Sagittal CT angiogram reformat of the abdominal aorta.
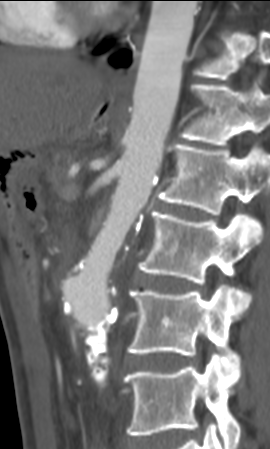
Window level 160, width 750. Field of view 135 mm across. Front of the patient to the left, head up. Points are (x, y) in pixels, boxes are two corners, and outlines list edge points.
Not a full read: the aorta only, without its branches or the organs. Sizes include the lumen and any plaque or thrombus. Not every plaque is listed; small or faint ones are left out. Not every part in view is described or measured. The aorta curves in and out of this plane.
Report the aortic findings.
Aorta from the descending thoracic part to the abdominal part: outline (153, 1) (199, 1) (200, 9) (190, 32) (190, 58) (185, 64) (185, 74) (180, 75) (175, 106) (163, 140) (156, 170) (159, 178) (139, 210) (143, 221) (124, 257) (99, 232) (109, 214) (118, 184) (116, 163) (125, 151) (124, 135) (130, 124) (129, 113) (134, 104)
- finding: not aneurysmal, dissected or narrowed
- size: greatest width here about 24 mm
- non-calcified wall material: outline (129, 228) (133, 232) (132, 239) (123, 248) (122, 253) (119, 249)
- calcified plaque: (138, 226); (155, 180)
Abdominal aorta: outline (98, 233) (125, 258) (108, 273) (117, 290) (112, 298) (117, 317) (103, 337) (106, 359) (101, 362) (87, 356) (90, 343) (72, 328) (70, 323) (77, 321) (65, 314) (59, 284) (91, 249)
- finding: aneurysm
- size: cut off-center by this plane
- lumen: outline (97, 235) (116, 252) (106, 279) (108, 296) (103, 305) (106, 314) (96, 319) (93, 327) (88, 327) (73, 317) (71, 310) (75, 305) (63, 296) (61, 286) (68, 277) (81, 275) (86, 269) (87, 256) (95, 247), near 330 HU
- non-calcified wall material: (119, 256)
- calcified plaque: (67, 306); (81, 265); (112, 318)